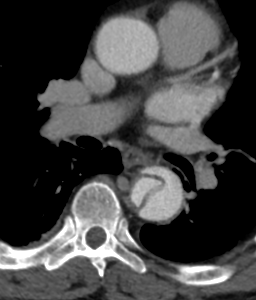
CT angiography of the chest, axial slice.
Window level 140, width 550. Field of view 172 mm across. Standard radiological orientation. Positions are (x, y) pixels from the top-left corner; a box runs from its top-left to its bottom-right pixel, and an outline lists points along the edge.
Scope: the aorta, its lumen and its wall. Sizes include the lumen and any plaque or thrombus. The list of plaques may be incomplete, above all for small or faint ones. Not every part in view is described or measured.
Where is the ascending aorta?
(98, 20)-(156, 71).
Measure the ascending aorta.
About 35 mm wide, cut at a slant.
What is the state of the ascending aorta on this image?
Slightly wide (borderline), with no dissection or stenosis.
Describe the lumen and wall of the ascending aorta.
Contrast-filled lumen: about 240 HU.
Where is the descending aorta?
(132, 168)-(181, 219).
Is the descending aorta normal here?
Dissection.
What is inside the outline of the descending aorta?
True lumen: (142, 187), on the right side, near 260 HU. False lumen: (165, 202), on the left posterior side, about 250 HU.
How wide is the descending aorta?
Diameter about 34 mm.
The ascending aorta is spared here and on the rest of the scan: Stanford type B.